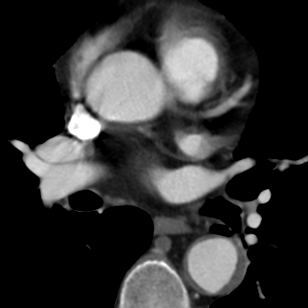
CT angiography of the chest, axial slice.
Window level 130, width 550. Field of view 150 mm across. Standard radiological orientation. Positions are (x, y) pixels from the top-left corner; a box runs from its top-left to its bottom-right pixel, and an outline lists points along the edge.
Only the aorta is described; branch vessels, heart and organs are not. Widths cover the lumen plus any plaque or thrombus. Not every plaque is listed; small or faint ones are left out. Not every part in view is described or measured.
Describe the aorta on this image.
Proximal ascending aorta (86, 51)-(163, 122): slightly wide (borderline), with no dissection or stenosis, diameter about 36 mm. Lumen: near 260 HU.
Descending thoracic aorta (185, 237)-(243, 293): not aneurysmal, dissected or narrowed, diameter about 28 mm. Lumen: outline (209, 238) (226, 238) (236, 249) (235, 269) (228, 281) (215, 293) (200, 287) (188, 271) (190, 250) (197, 243), near 250 HU. Non-calcified plaque or thrombus: outline (238, 251) (243, 256) (242, 274) (231, 287) (225, 288) (224, 285) (236, 269), along the left wall.